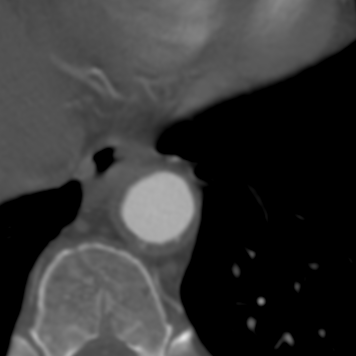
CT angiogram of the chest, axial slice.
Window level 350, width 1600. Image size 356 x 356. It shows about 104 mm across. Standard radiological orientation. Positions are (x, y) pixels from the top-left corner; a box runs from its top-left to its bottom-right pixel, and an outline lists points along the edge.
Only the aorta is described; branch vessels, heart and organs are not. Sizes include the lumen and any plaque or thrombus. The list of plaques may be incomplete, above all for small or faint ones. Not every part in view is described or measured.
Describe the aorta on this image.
[{"segment": "descending aorta", "location": "(110, 164)-(199, 252)", "finding": "single lumen, without aneurysm or stenosis", "size": "about 26 mm across", "lumen": "(159, 206), about 630 HU", "non-calcified wall material": "(124, 184), on the right anterior side; (160, 248), along the left posterior wall"}]